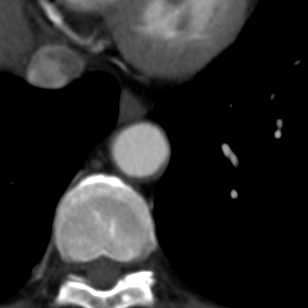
CT angiography of the chest, axial slice.
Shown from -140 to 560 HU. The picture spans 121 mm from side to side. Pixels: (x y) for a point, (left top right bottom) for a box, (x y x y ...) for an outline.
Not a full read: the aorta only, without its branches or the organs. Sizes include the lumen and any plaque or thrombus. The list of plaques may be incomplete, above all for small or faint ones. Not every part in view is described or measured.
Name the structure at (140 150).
Contrast-filled lumen of the descending thoracic aorta.
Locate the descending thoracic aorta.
(109 124 168 179).
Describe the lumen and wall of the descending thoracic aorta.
Contrast-filled lumen: near 330 HU.
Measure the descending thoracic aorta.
Measuring 24 by 22 mm.
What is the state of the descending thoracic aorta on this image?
Single lumen, without aneurysm or stenosis.